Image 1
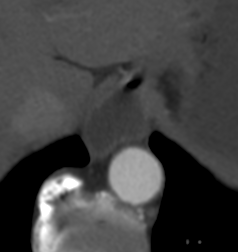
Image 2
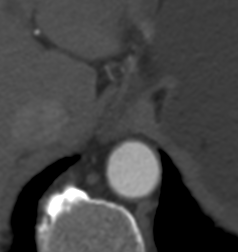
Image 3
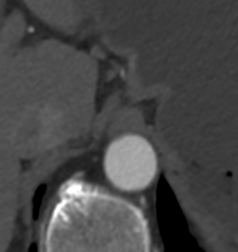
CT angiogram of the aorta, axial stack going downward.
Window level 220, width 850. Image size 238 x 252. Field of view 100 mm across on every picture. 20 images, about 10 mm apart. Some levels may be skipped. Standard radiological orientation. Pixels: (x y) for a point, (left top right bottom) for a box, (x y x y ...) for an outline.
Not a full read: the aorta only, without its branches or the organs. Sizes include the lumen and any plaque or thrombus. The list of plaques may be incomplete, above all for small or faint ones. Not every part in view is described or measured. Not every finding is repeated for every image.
Image 3. Aorta (107 136 154 186): not aneurysmal, dissected or narrowed, about 21 mm across.
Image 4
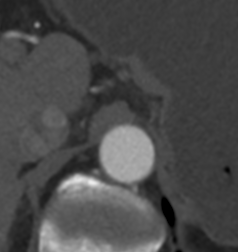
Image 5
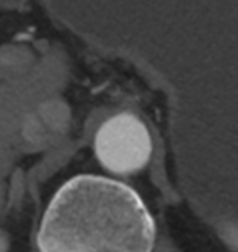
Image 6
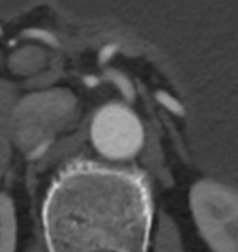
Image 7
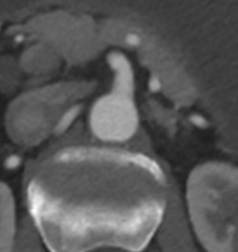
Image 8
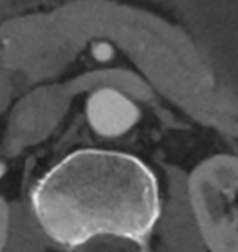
Image 6. Aorta (93 106 139 156): not aneurysmal, dissected or narrowed, diameter about 21 mm.
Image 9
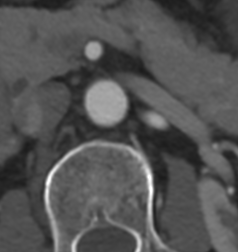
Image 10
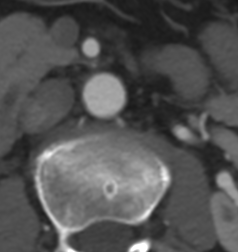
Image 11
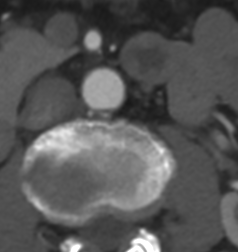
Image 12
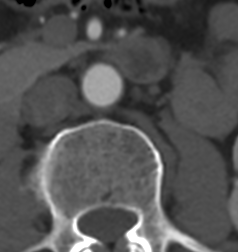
Image 11. Abdominal aorta (85 71 120 107): not aneurysmal, dissected or narrowed, 16 x 15 mm.
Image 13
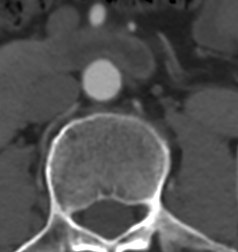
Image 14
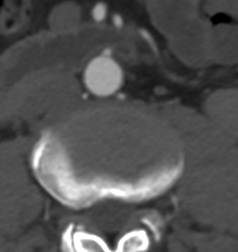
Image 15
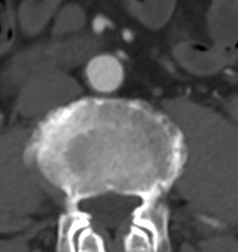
Image 15. Abdominal aorta (88 57 120 89): single lumen, without aneurysm or stenosis, 14 x 14 mm.
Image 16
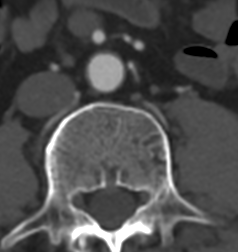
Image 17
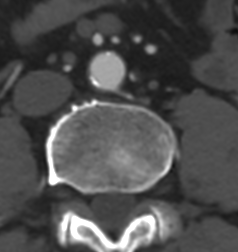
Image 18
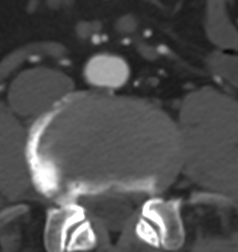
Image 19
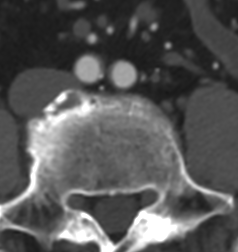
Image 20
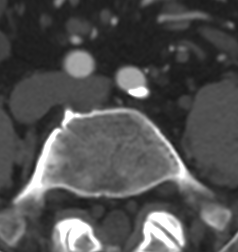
Image 17. Abdominal aorta (91 50 122 89): single lumen, without aneurysm or stenosis, about 13 mm wide, cut at a slant. Calcified plaque: (95 82), along the right posterior wall.
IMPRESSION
No aneurysm, dissection or stenosis on these images. Atherosclerosis, with calcified plaque.